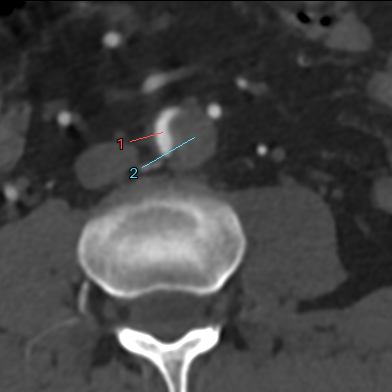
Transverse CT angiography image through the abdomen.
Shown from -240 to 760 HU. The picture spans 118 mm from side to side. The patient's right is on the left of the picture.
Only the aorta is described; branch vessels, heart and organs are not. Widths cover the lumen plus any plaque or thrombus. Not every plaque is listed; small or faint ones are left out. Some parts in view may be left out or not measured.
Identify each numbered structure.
1. True lumen of the abdominal aorta.
2. False lumen of the abdominal aorta.
Dissection of the abdominal aorta.